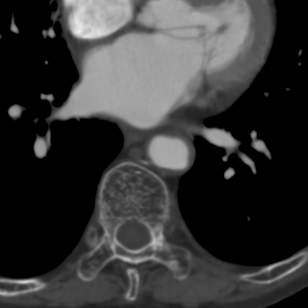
CT angiography of the chest, axial slice.
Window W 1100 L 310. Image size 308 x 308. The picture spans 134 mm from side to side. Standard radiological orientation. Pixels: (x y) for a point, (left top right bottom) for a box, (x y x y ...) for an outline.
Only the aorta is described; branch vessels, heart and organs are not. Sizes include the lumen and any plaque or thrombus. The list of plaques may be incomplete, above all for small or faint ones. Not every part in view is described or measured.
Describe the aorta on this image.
Descending thoracic aorta (148 136 187 169): no aneurysm, dissection or stenosis, about 15 mm wide, cut at a slant.